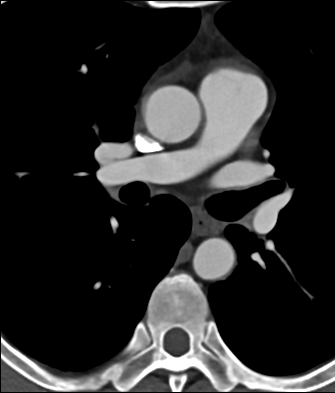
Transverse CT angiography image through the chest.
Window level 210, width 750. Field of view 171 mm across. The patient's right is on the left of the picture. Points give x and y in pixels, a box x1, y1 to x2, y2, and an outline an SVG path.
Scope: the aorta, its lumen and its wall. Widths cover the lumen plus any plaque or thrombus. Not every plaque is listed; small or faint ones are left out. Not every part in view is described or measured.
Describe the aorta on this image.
Ascending aorta: outline M164 86H179L186 89L193 94L199 105L197 127L190 135L177 142H167L154 137L149 132L144 119V105L148 98L153 92Z
- finding: not aneurysmal, dissected or narrowed
- size: measuring 29 by 29 mm
Descending aorta: outline M210 238H220L231 246L233 263L219 277L203 278L194 268V257L199 246Z
- finding: not aneurysmal, dissected or narrowed
- size: diameter about 21 mm